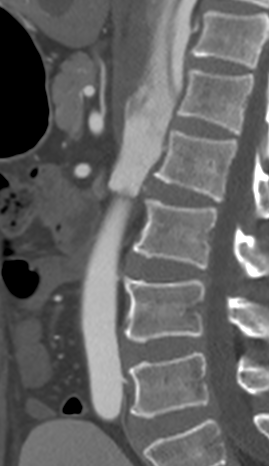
CT angiography of the abdomen, sagittal view.
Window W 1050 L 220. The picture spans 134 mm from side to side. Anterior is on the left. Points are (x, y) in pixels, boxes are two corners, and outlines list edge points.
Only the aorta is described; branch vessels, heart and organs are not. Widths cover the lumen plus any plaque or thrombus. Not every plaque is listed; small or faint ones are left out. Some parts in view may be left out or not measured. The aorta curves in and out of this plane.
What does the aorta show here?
Aorta from the descending thoracic part to the abdominal part outline (137, 0) (196, 0) (189, 14) (181, 89) (162, 150) (137, 194) (121, 195) (109, 182) (123, 144) (126, 116) (121, 99) (128, 97) (125, 87) (133, 77) (126, 69) (135, 63) (123, 49) (134, 32) (137, 19) (132, 10): dissection, up to about 27 mm wide on this picture. True lumen: (180, 32), about 430 HU. False lumen: outline (165, 0) (174, 0) (164, 32) (167, 84) (174, 105) (161, 152) (139, 189) (118, 192) (109, 182) (120, 159) (126, 116) (142, 107) (146, 96) (136, 97) (141, 86) (154, 87) (150, 61), about 390 HU. Non-calcified plaque or thrombus: outline (137, 0) (161, 0) (165, 5) (154, 36) (148, 82) (135, 95) (142, 105) (129, 115) (133, 104) (128, 101) (122, 109) (121, 99) (128, 97) (126, 86) (133, 76) (126, 69) (133, 68) (135, 61) (124, 48) (134, 32) (137, 19) (132, 10), about 70 HU.
Abdominal aorta outline (116, 202) (127, 206) (115, 267) (117, 279) (115, 282) (114, 332) (122, 378) (121, 402) (117, 415) (106, 418) (96, 411) (93, 403) (82, 329) (82, 302) (90, 257) (104, 221): single lumen, without aneurysm or stenosis, greatest width here about 16 mm.